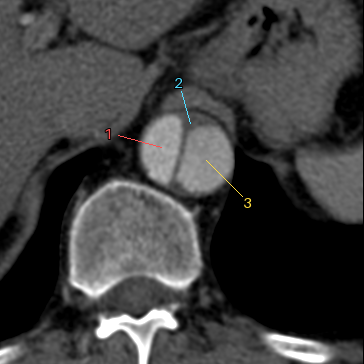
CT angiography of the aorta, axial slice.
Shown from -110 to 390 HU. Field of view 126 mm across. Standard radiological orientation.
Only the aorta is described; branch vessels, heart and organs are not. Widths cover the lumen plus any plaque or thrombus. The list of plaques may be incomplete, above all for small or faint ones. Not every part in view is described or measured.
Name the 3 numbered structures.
1. True lumen of the aorta.
2. Non-calcified plaque or thrombus in the aorta.
3. False lumen of the aorta.
Dissection of the aorta.